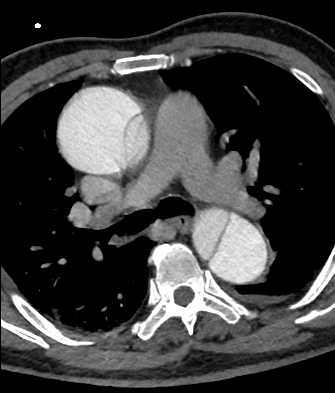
Axial CT angiogram image of the chest.
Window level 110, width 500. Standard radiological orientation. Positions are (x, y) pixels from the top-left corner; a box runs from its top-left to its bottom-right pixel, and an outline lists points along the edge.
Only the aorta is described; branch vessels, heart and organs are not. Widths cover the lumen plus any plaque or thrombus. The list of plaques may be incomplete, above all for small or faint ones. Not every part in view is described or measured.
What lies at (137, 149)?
True lumen of the ascending aorta.
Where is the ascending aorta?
(58, 86)-(150, 177).
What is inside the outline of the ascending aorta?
True lumen: outline (140, 115) (144, 115) (143, 117) (147, 121) (147, 126) (150, 130) (148, 133) (150, 139) (137, 162) (132, 167) (127, 167) (121, 172) (121, 165) (123, 164) (128, 148) (134, 144) (136, 140) (135, 135) (141, 129) (141, 123) (138, 118), along the left posterior wall. False lumen: (97, 128), near 290 HU.
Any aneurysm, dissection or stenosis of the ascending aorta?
Dissection.
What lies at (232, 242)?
False lumen of the descending aorta.
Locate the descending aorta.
(194, 207)-(273, 283).
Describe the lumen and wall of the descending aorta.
True lumen: outline (214, 207) (227, 208) (231, 211) (211, 236) (207, 257) (206, 260) (203, 260) (194, 247) (194, 228) (199, 218), along the right anterior wall, near 240 HU. False lumen: (232, 242), near 290 HU. Non-calcified plaque or thrombus: (269, 260), on the left side, near 60 HU.
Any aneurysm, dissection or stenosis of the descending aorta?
Dissection, with two lumens.